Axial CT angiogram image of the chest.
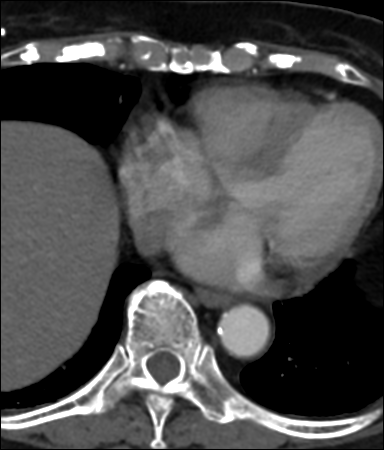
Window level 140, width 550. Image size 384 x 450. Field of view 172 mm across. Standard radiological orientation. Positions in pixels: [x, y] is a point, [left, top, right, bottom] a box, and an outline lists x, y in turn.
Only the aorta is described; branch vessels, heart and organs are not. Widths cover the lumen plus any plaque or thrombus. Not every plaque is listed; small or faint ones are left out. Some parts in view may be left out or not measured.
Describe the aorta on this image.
Descending aorta [218, 305, 270, 357]: no aneurysm, dissection or stenosis, 24 x 24 mm. Calcified plaque: [220, 330], on the right side.